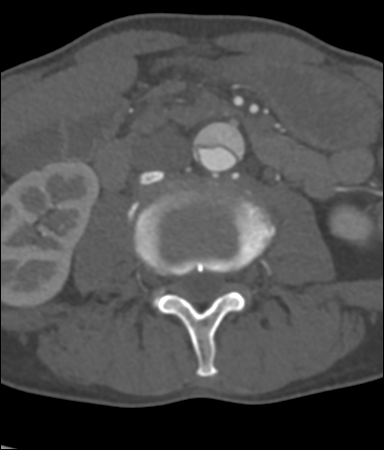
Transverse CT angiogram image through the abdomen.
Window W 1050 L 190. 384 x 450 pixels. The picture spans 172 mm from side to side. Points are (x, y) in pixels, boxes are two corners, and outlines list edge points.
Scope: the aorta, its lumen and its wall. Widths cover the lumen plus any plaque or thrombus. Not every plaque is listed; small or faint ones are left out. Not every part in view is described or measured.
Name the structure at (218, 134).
False lumen of the abdominal aorta.
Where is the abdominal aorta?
(194, 123)-(243, 171).
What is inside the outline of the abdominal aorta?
True lumen: outline (198, 147) (226, 149) (234, 159) (234, 164) (225, 170) (211, 171) (194, 156) (194, 150), along the posterior wall, about 400 HU. False lumen: outline (212, 123) (225, 123) (235, 128) (233, 135) (239, 134) (243, 144) (241, 156) (224, 145) (210, 146) (195, 141) (198, 134), along the anterior wall, near 280 HU.
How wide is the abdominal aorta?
Measuring 22 by 21 mm.
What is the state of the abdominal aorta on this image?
Dissected, with a true and a false lumen.